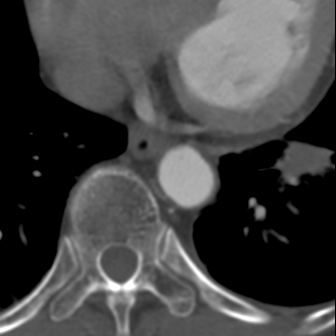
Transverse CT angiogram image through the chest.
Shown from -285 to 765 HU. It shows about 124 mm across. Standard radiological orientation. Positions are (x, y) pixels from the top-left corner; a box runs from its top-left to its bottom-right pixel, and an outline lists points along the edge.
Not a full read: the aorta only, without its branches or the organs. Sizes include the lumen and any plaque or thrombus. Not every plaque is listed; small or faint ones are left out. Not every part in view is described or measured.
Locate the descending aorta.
(159, 145)-(214, 207).
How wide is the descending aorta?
Measuring 24 by 20 mm.
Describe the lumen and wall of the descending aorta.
Patent lumen: near 420 HU.
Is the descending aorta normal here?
Not aneurysmal, dissected or narrowed.